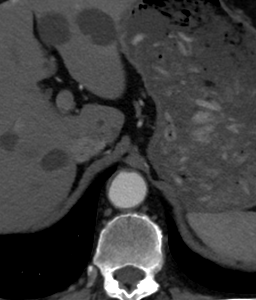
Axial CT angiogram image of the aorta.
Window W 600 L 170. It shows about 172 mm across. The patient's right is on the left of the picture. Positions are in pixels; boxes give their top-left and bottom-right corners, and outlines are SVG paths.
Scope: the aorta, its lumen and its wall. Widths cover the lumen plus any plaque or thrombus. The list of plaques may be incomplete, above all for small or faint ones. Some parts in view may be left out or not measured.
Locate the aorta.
x1=107 y1=171 x2=145 y2=207.
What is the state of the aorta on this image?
No aneurysm, dissection or stenosis.
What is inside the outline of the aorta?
Lumen: near 250 HU. Non-calcified wall material: (x=110, y=179), along the right anterior wall.
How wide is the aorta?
Diameter about 26 mm.